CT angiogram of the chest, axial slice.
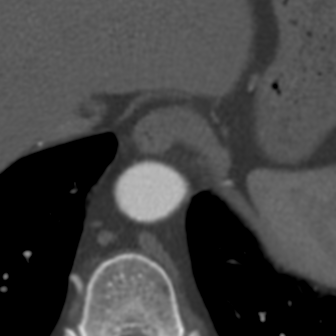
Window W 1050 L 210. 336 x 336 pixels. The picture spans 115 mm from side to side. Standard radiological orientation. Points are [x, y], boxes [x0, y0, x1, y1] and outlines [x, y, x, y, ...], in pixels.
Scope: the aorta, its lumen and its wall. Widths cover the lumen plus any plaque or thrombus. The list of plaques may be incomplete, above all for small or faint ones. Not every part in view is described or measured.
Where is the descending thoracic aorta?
[118, 164, 184, 220].
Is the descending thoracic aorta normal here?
Single lumen, without aneurysm or stenosis.
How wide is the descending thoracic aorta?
Measuring 23 by 19 mm.
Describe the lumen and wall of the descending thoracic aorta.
Patent lumen: near 430 HU.